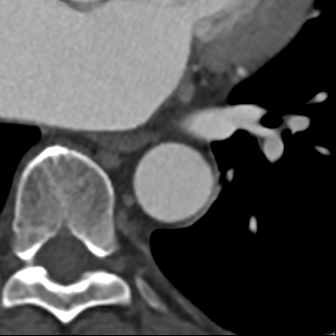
Axial CT angiography image of the chest.
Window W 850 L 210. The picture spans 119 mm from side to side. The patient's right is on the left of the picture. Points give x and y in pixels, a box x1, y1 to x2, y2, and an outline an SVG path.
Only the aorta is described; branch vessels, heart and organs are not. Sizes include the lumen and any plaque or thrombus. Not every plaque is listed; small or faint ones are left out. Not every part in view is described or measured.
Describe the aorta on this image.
[{"segment": "descending thoracic aorta", "location": "x1=136 y1=145 x2=210 y2=220", "finding": "no aneurysm, dissection or stenosis", "size": "measuring 27 by 27 mm"}]